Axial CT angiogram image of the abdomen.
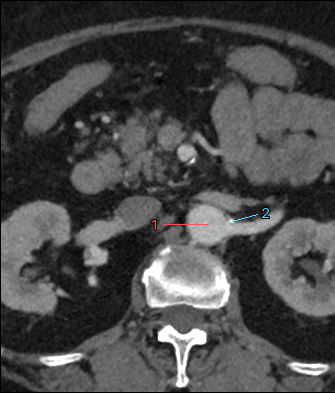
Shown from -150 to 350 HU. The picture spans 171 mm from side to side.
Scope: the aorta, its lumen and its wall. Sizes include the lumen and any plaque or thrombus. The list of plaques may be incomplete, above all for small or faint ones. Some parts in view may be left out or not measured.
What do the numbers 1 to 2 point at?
1. Lumen of the abdominal aorta.
2. Wall calcification in the abdominal aorta.
No aneurysm, dissection or stenosis here. Atherosclerosis, with aortic wall calcification.